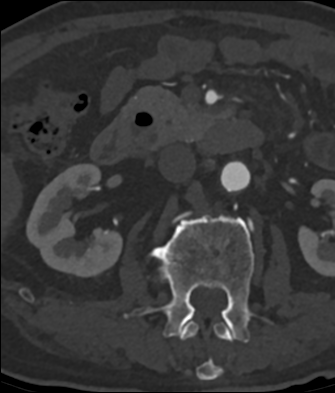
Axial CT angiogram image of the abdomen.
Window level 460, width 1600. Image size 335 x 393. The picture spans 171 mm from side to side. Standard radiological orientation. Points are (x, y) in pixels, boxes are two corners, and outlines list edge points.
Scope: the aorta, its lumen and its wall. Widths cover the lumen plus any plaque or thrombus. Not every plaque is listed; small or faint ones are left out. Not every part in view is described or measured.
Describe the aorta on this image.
Abdominal aorta: (221, 161)-(249, 192)
- finding: not aneurysmal, dissected or narrowed
- size: diameter about 16 mm
- contrast-filled lumen: near 680 HU